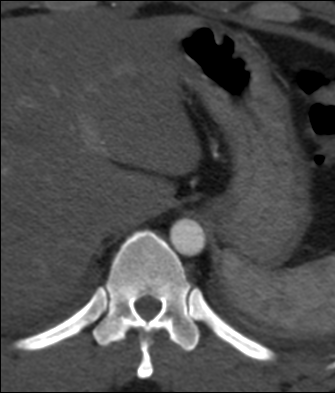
Transverse CT angiogram image through the aorta.
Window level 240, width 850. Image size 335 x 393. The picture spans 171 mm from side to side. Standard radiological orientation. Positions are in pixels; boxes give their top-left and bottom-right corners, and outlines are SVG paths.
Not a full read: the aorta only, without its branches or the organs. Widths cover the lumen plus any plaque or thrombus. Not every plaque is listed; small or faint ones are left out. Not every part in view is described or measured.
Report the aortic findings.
Aorta: x1=172 y1=220 x2=203 y2=253
- finding: not aneurysmal, dissected or narrowed
- size: 18 x 16 mm